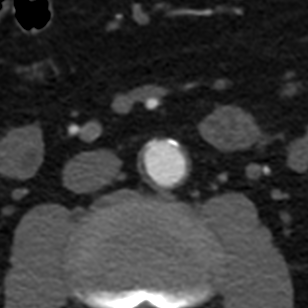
Axial CT angiogram image of the abdomen.
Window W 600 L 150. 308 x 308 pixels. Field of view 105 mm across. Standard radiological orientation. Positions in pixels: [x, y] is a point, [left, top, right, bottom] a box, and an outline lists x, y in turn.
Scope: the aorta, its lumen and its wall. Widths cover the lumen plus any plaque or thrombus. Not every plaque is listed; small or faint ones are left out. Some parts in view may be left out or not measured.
Findings:
Abdominal aorta [139, 137, 191, 188]: not aneurysmal, dissected or narrowed, 18 x 18 mm. Patent lumen: outline [158, 142, 169, 142, 183, 158, 183, 173, 170, 184, 156, 181, 147, 170, 145, 155, 149, 147], near 290 HU. Non-calcified wall material: [187, 159], on the left side, about 50 HU. Wall calcification: [173, 142], along the left anterior wall.
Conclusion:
No aneurysm, dissection or stenosis here. Atherosclerosis, with calcified and non-calcified wall material.